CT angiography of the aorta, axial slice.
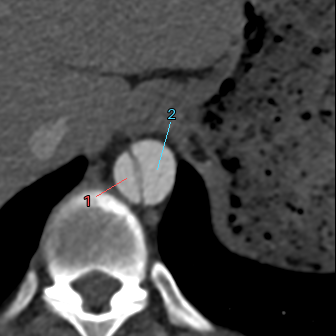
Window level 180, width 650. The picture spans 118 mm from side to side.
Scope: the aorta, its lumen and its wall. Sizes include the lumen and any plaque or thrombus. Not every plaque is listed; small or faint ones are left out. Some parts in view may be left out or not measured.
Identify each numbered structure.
1. True lumen of the aorta.
2. False lumen of the aorta.
Dissection of the aorta.